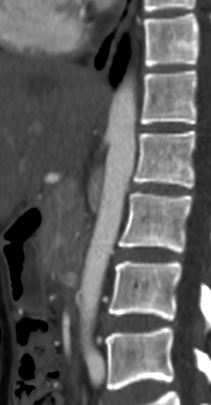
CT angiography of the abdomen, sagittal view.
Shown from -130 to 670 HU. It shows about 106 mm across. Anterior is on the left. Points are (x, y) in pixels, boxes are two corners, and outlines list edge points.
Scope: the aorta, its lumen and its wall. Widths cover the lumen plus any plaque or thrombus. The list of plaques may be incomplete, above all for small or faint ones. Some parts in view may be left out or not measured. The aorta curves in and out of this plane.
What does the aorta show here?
Abdominal aorta outline (120, 88) (131, 88) (133, 93) (134, 160) (123, 196) (116, 237) (107, 258) (95, 314) (89, 326) (90, 344) (102, 360) (86, 360) (86, 351) (82, 342) (82, 294) (80, 290) (104, 185) (109, 147) (105, 136) (109, 115) (114, 96): normal, greatest width here about 14 mm.